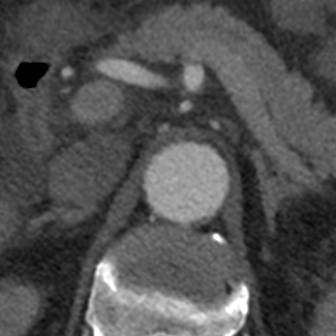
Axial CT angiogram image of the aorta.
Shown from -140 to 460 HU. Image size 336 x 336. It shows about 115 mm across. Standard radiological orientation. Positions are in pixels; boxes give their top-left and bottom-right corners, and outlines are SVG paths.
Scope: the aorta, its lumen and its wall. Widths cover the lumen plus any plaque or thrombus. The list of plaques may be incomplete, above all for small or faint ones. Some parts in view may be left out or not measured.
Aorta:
Aorta x1=144 y1=141 x2=228 y2=224: mildly dilated, measuring 29 by 28 mm.
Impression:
Mild dilatation of the aorta.